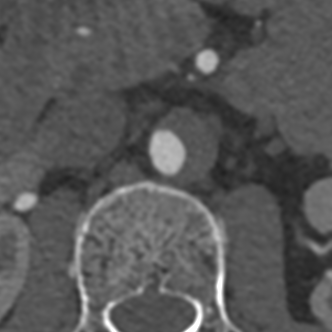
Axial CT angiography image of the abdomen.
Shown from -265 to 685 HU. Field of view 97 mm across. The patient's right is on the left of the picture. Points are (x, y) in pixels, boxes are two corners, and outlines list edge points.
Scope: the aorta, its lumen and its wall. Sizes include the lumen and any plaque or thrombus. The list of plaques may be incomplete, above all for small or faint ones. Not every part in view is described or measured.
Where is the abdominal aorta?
(150, 109)-(218, 182).
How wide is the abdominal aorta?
22 x 20 mm.
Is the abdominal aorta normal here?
Dissection.
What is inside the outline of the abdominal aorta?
True lumen: outline (157, 130) (173, 132) (185, 149) (185, 159) (173, 175) (162, 173) (152, 163) (150, 139), along the right wall. Non-calcified wall material: (198, 135), along the left wall, near 50 HU.